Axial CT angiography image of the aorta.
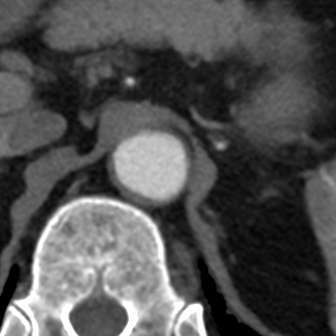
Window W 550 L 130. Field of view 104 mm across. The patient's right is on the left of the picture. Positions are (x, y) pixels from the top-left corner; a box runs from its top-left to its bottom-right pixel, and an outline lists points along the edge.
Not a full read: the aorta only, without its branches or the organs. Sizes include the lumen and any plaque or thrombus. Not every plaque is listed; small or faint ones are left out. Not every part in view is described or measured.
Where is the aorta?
Outline (139, 135) (166, 135) (182, 149) (184, 178) (173, 193) (151, 197) (134, 191) (118, 177) (116, 151) (123, 142).
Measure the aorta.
Measuring 22 by 20 mm.
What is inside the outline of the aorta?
Contrast-filled lumen: about 270 HU.
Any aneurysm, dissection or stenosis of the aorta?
No aneurysm, dissection or stenosis.